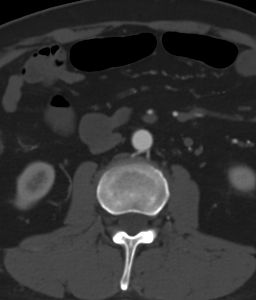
Axial CT angiogram image of the abdomen.
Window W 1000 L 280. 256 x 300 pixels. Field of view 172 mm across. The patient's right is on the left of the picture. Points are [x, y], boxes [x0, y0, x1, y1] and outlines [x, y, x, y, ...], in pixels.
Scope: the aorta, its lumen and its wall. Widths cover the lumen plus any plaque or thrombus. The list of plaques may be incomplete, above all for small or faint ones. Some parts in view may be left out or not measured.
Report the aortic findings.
[{"segment": "abdominal aorta", "location": "[132, 130, 151, 151]", "finding": "single lumen, without aneurysm or stenosis", "size": "15 x 13 mm", "contrast-filled lumen": "about 400 HU"}]